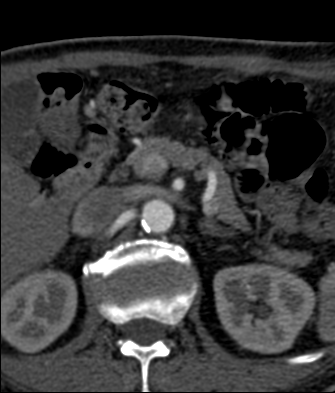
Axial CT angiogram image of the abdomen.
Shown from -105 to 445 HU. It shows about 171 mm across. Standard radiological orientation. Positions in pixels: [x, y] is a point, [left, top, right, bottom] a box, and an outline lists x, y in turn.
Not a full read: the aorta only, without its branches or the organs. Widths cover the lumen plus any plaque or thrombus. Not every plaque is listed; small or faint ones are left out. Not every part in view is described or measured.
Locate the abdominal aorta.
[140, 200, 172, 231].
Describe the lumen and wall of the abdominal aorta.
Lumen: near 270 HU. Calcified plaque: [147, 228], along the right posterior wall.
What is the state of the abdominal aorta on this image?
Single lumen, without aneurysm or stenosis.
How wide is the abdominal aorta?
About 17 mm across.